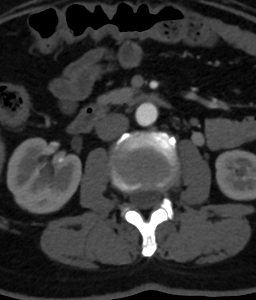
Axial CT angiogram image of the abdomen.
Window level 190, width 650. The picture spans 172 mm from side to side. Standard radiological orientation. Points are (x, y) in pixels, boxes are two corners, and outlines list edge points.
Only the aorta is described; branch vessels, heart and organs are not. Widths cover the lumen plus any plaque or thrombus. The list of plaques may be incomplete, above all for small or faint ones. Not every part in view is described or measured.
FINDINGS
Abdominal aorta (137, 104)-(155, 124): unremarkable, measuring 15 by 13 mm.
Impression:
Normal aorta here.